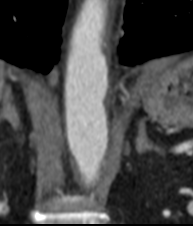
Coronal CT angiography reformat of the abdominal aorta.
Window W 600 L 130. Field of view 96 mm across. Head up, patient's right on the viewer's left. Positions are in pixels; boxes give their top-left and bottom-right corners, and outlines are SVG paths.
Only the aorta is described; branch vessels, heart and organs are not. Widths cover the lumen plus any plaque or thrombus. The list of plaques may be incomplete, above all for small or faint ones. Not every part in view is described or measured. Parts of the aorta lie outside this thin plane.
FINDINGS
Aorta from the descending thoracic part to the abdominal part outline M86 0H113L109 15L110 24L105 56L107 88L102 99L107 122V146L94 180L83 178L70 149L66 131L65 83L68 62L66 52L77 14L81 4Z: single lumen, without aneurysm or stenosis, up to about 21 mm wide on this picture. Non-calcified wall material: (x=104, y=49); outline M105 0H113L106 43L103 42L104 22L107 16Z.
IMPRESSION
No aneurysm, dissection or stenosis here. Atherosclerosis, with non-calcified plaque or thrombus.